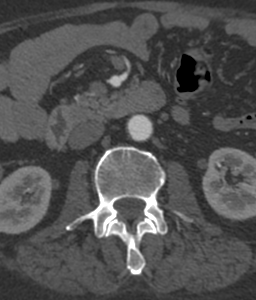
CT angiogram of the abdomen, axial slice.
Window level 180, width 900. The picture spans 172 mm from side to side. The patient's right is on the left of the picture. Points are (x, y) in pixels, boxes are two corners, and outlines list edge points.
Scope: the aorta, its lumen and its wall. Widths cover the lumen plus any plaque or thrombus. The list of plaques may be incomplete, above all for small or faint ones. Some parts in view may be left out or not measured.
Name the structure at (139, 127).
Lumen of the abdominal aorta.
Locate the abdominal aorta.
Outline (135, 116) (143, 116) (150, 123) (150, 132) (145, 138) (137, 139) (130, 132) (129, 123).
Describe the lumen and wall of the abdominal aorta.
Lumen: about 340 HU.
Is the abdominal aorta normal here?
Not aneurysmal, dissected or narrowed.
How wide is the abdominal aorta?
Measuring 16 by 15 mm.